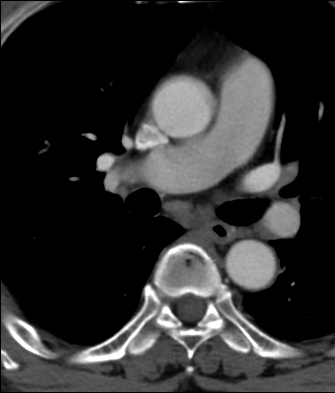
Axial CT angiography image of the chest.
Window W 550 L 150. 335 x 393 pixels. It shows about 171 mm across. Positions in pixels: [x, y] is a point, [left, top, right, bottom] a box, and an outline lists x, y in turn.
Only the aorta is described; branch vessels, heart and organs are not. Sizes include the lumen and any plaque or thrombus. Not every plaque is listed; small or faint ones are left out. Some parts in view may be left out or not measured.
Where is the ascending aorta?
[153, 80, 209, 135].
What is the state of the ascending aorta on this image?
Not aneurysmal, dissected or narrowed.
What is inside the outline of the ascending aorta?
Patent lumen: near 250 HU.
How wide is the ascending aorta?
30 x 29 mm.
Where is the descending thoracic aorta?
[228, 241, 278, 291].
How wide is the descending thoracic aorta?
Measuring 27 by 24 mm.
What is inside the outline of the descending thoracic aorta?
Patent lumen: near 240 HU. Non-calcified wall material: outline [275, 260, 278, 262, 278, 273, 274, 281, 260, 291, 247, 290, 248, 287, 263, 286, 271, 278], on the left posterior side.
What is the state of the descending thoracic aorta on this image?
Not aneurysmal, dissected or narrowed.